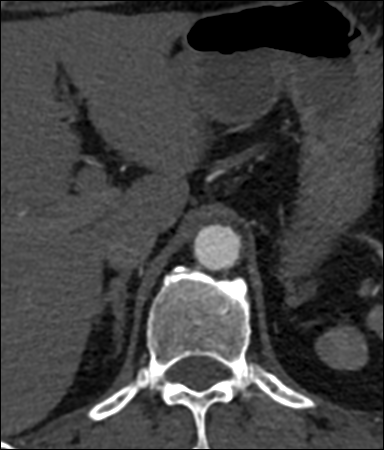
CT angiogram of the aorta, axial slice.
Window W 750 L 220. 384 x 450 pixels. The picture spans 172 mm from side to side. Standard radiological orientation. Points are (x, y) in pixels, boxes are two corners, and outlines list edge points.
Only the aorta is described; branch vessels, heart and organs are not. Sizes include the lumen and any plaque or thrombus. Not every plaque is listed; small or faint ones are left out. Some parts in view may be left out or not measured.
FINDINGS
Aorta outline (210, 225) (229, 227) (239, 237) (237, 259) (229, 267) (209, 269) (195, 255) (195, 239) (204, 227): not aneurysmal, dissected or narrowed, about 20 mm across. Lumen: near 330 HU.
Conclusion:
No aneurysm, dissection or stenosis here.